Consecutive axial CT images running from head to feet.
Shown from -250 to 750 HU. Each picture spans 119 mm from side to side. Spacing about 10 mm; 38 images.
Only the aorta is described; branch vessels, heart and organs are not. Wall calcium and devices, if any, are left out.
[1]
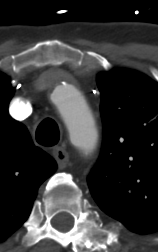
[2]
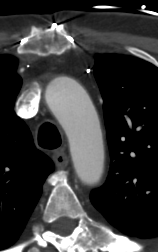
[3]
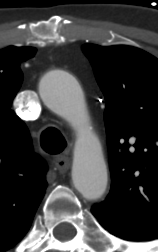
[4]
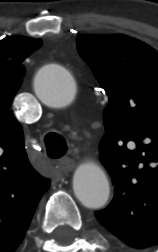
Images 1 to 4: ascending aorta, aortic arch and descending thoracic aorta.
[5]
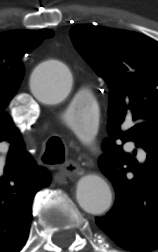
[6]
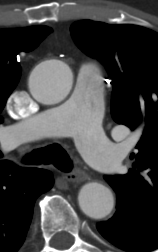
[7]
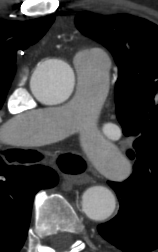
Images 5 to 7: ascending aorta and descending thoracic aorta.
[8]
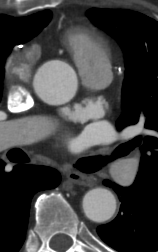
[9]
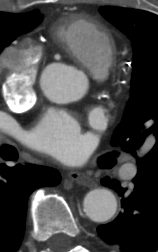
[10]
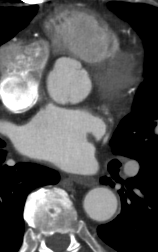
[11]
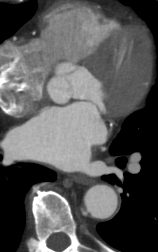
Images 8-11 pass through the ascending aorta and descending thoracic aorta.
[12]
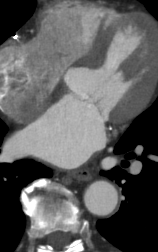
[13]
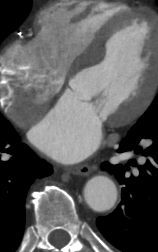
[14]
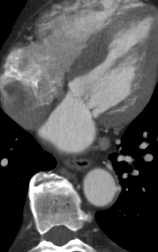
Images 12-14 pass through the descending thoracic aorta.
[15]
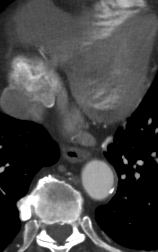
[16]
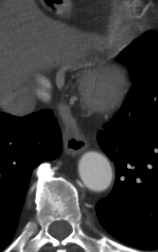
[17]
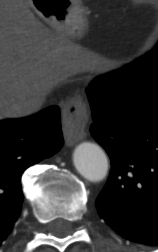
Images 15 to 17: descending thoracic aorta.
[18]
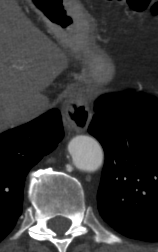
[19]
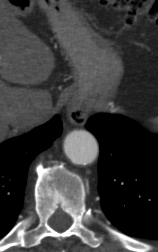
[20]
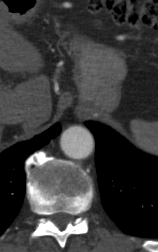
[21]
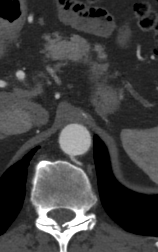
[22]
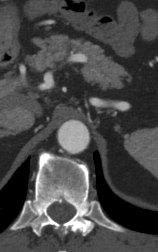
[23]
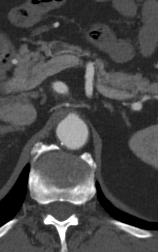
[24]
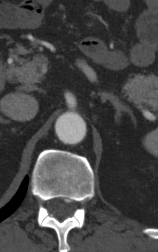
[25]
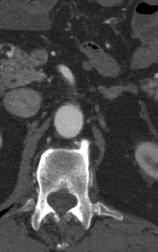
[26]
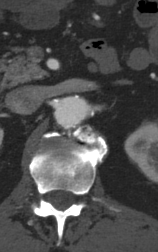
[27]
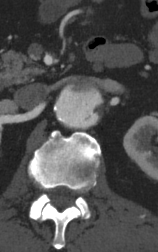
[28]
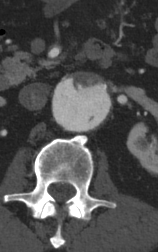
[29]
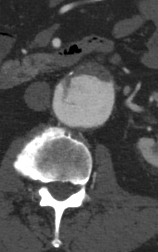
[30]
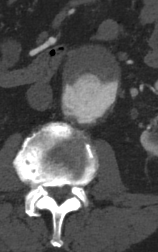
Images 28-30 pass through the abdominal aorta.
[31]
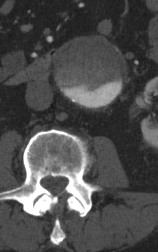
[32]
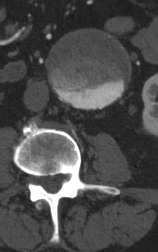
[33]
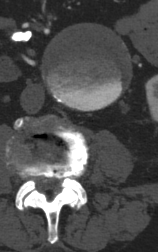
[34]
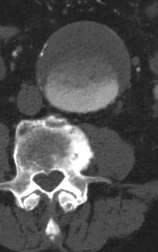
Images 31-34 pass through the abdominal aorta.
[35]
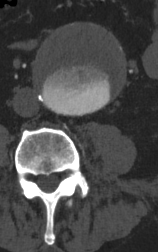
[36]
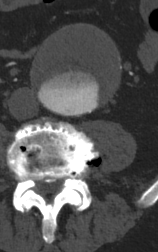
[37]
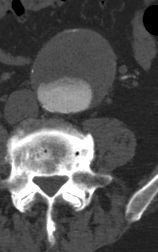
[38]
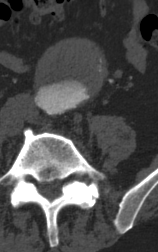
Images 35 to 38: abdominal aorta and aortic bifurcation.
This is an arterial-phase CT angiogram. Attenuation in the aorta is near 400 HU.